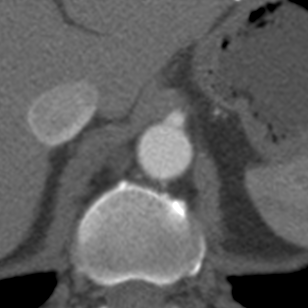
Transverse CT angiogram image through the aorta.
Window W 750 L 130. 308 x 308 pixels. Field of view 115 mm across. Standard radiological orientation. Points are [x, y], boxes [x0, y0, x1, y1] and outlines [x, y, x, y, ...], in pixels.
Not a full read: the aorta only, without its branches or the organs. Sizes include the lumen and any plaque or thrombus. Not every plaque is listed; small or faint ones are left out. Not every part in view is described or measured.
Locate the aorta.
[137, 114, 190, 179].
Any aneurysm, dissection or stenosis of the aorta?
No aneurysm, dissection or stenosis.
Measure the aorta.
Short axis about 20 mm (oblique cut).
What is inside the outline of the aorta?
Lumen: near 270 HU.